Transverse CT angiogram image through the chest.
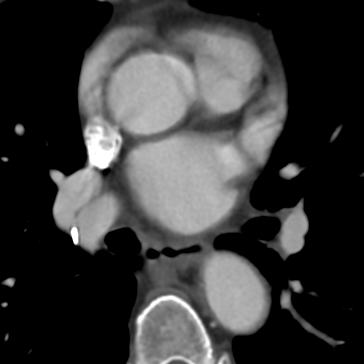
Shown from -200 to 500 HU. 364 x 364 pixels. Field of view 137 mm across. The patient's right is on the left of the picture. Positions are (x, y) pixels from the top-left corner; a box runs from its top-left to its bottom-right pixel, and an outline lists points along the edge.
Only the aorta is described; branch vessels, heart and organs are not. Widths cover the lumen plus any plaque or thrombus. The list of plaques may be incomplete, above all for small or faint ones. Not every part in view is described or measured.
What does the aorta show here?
Proximal ascending aorta (109, 53)-(194, 134): no aneurysm, dissection or stenosis, measuring 34 by 29 mm.
Descending aorta (200, 255)-(265, 330): single lumen, without aneurysm or stenosis, about 24 mm wide, cut at a slant. Non-calcified plaque or thrombus: (205, 302), on the right side, near 50 HU.